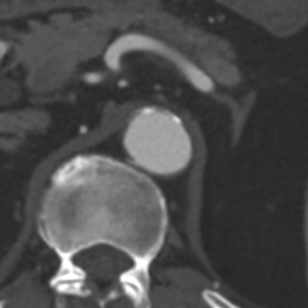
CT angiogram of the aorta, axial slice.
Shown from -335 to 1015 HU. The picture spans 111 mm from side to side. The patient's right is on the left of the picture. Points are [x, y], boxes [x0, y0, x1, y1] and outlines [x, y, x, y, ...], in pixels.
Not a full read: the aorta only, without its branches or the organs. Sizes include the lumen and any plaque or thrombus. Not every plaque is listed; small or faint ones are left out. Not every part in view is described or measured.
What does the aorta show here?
Aorta: [125, 115, 190, 173]
- finding: single lumen, without aneurysm or stenosis
- size: 25 x 20 mm
- contrast-filled lumen: about 520 HU